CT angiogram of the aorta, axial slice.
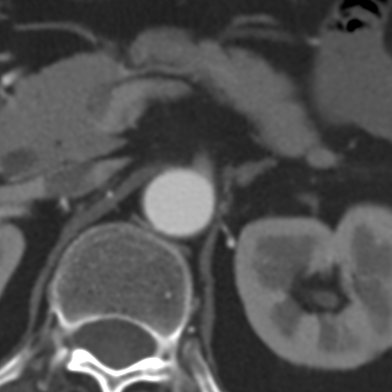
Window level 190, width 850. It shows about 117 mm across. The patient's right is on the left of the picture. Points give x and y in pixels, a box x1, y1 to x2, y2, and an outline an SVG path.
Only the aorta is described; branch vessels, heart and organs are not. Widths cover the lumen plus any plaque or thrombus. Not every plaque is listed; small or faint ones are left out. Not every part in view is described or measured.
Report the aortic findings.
Aorta: x1=143 y1=169 x2=213 y2=235
- finding: no aneurysm, dissection or stenosis
- size: diameter about 21 mm